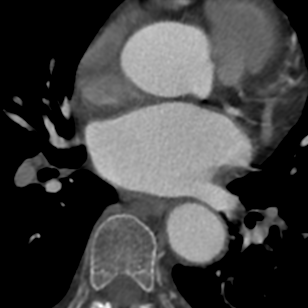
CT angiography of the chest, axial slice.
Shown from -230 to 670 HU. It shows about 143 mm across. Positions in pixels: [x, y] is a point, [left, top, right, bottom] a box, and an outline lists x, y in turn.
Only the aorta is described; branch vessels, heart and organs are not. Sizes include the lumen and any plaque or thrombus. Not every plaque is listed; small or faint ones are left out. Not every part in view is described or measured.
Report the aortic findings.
Ascending aorta outline [159, 22, 192, 26, 206, 38, 209, 60, 212, 64, 212, 77, 192, 92, 175, 96, 147, 92, 123, 70, 122, 52, 129, 39, 142, 28]: borderline in width, below aneurysm size; no dissection or stenosis, about 35 mm wide, cut at a slant. Lumen: about 390 HU.
Descending thoracic aorta outline [185, 204, 196, 204, 206, 208, 223, 228, 222, 247, 210, 259, 187, 259, 179, 254, 169, 241, 168, 219, 172, 212]: no aneurysm, dissection or stenosis, diameter about 27 mm.